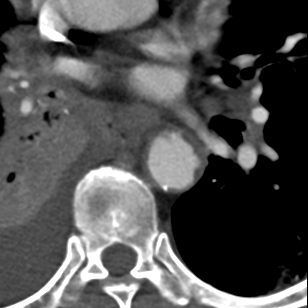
Axial CT angiogram image of the chest.
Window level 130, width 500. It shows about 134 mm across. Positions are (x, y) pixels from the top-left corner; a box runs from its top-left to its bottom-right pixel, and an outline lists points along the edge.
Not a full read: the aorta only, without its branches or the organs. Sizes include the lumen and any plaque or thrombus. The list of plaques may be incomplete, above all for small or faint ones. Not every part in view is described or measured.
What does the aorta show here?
Descending thoracic aorta: outline (167, 128) (187, 131) (198, 141) (202, 151) (202, 164) (198, 175) (190, 183) (170, 189) (164, 189) (156, 183) (148, 175) (144, 164) (144, 151) (148, 141) (156, 133)
- finding: no aneurysm, dissection or stenosis
- size: measuring 27 by 26 mm
- patent lumen: (171, 163)
- non-calcified wall material: outline (167, 128) (179, 128) (190, 133) (201, 147) (202, 161) (200, 162) (193, 155) (191, 147) (173, 132) (170, 140) (158, 136) (159, 131), along the left anterior wall; (196, 171), on the left posterior side
- wall calcification: (165, 187), along the posterior wall